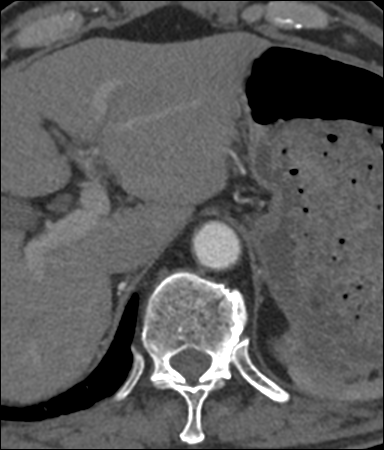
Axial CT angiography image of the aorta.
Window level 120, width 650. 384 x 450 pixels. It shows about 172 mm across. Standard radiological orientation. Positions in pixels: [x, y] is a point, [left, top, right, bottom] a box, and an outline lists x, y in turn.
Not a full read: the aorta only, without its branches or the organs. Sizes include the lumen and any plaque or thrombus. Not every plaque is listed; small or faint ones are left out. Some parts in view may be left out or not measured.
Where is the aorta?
Outline [207, 225, 226, 227, 233, 234, 237, 241, 236, 258, 233, 261, 222, 266, 210, 266, 200, 259, 195, 240].
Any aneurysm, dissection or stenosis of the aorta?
Not aneurysmal, dissected or narrowed.
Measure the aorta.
About 19 mm across.
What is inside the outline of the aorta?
Lumen: near 250 HU.